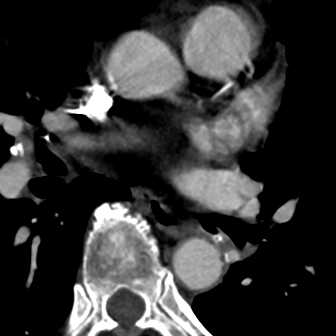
Axial CT angiogram image of the chest.
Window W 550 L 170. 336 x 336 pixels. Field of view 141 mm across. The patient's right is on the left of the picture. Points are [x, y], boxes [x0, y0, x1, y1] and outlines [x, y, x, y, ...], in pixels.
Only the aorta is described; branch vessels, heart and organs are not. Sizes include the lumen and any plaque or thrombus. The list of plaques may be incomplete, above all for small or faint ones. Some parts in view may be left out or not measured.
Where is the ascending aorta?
Outline [156, 30, 168, 30, 183, 45, 183, 80, 167, 95, 134, 95, 121, 74, 121, 44, 134, 32, 148, 34].
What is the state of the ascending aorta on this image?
Not aneurysmal, dissected or narrowed.
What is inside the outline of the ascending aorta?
Contrast-filled lumen: near 230 HU.
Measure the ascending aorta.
Measuring 29 by 27 mm.
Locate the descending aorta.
Outline [192, 234, 220, 237, 229, 255, 224, 278, 208, 289, 184, 286, 174, 274, 174, 249, 184, 237].
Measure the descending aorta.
24 x 23 mm.
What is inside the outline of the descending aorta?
Contrast-filled lumen: outline [195, 239, 203, 240, 215, 248, 222, 264, 218, 276, 202, 287, 189, 286, 176, 273, 174, 266, 177, 252, 187, 242], near 250 HU. Non-calcified plaque or thrombus: [220, 248], along the left anterior wall; [223, 273], on the left posterior side. Wall calcification: [220, 238], along the left anterior wall.
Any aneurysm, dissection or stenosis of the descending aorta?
Single lumen, without aneurysm or stenosis.